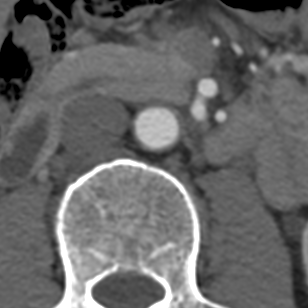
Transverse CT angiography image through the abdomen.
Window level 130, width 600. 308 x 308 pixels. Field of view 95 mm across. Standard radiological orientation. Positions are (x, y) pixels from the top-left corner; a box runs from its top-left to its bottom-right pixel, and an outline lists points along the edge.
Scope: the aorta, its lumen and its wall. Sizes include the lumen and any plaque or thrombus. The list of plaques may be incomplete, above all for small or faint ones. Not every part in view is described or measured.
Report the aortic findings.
Abdominal aorta: (135, 109)-(178, 147)
- finding: single lumen, without aneurysm or stenosis
- size: diameter about 13 mm